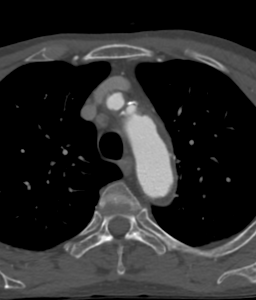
Axial CT angiogram image of the upper chest.
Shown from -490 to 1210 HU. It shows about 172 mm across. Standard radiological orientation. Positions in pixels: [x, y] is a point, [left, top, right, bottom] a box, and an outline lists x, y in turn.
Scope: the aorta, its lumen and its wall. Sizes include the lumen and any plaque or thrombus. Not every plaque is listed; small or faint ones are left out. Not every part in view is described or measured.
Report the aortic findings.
[{"segment": "aortic arch", "location": "outline [118, 100, 135, 101, 140, 110, 150, 112, 158, 117, 165, 127, 173, 154, 173, 171, 177, 179, 176, 192, 173, 197, 166, 202, 155, 203, 150, 201, 145, 197, 140, 188, 135, 169, 135, 158, 123, 129, 123, 119, 117, 111, 111, 108, 111, 104]", "finding": "not aneurysmal, dissected or narrowed", "size": "seen along its length, about 26 mm in width", "contrast-filled lumen": "[152, 164], about 760 HU", "non-calcified plaque or thrombus": "outline [141, 111, 150, 112, 160, 119, 166, 130, 171, 152, 169, 152, 166, 144, 158, 133, 157, 126, 152, 118, 147, 114, 141, 114]; outline [175, 175, 177, 179, 177, 189, 171, 199, 163, 203, 155, 203, 148, 199, 164, 197, 171, 190]"}]